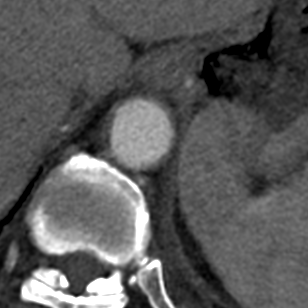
Transverse CT angiogram image through the aorta.
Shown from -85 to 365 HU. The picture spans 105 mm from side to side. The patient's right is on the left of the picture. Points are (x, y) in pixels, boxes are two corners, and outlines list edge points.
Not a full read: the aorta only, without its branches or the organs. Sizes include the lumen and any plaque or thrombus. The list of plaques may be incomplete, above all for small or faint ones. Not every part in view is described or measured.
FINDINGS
Aorta (104, 97)-(175, 168): no aneurysm, dissection or stenosis, 25 x 25 mm. Lumen: outline (133, 99) (151, 101) (161, 107) (173, 130) (167, 152) (146, 166) (119, 162) (111, 146) (115, 111), about 200 HU. Non-calcified wall material: (108, 120), on the right side, about 30 HU.
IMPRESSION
No aneurysm, dissection or stenosis here. Atherosclerosis, with non-calcified plaque or thrombus.